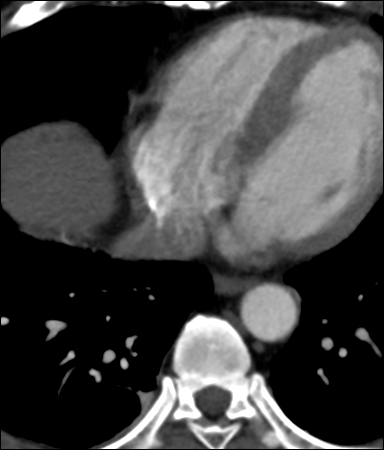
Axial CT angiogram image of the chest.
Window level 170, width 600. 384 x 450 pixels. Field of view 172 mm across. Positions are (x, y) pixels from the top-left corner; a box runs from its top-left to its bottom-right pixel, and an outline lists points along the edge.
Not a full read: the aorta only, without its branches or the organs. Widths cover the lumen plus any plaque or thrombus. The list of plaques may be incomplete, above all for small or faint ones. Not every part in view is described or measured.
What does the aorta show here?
Descending aorta: (243, 287)-(294, 338)
- finding: normal
- size: about 23 mm across
- lumen: near 280 HU